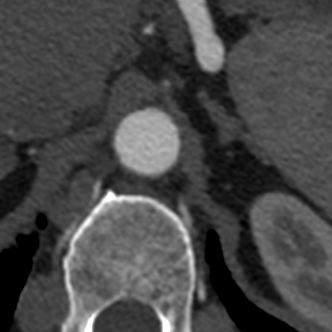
Axial CT angiography image of the aorta.
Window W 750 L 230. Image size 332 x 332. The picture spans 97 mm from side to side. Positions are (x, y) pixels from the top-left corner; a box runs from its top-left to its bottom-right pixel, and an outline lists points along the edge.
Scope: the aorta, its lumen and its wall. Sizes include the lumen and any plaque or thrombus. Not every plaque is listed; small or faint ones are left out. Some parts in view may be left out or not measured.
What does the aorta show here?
Aorta: outline (135, 113) (162, 113) (176, 127) (176, 154) (164, 169) (138, 171) (122, 160) (117, 150) (117, 131)
- finding: unremarkable
- size: 18 x 17 mm
- contrast-filled lumen: about 350 HU